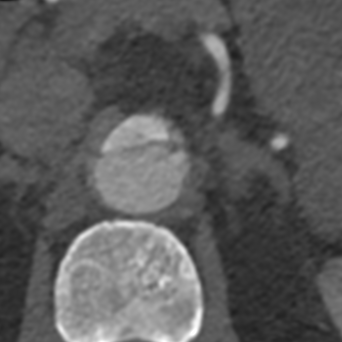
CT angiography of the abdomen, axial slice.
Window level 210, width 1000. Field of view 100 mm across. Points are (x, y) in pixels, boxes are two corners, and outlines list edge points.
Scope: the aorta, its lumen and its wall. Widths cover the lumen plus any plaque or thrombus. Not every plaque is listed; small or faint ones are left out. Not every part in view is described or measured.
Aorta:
Abdominal aorta (95, 115)-(184, 211): dissection, with two lumens, 28 x 25 mm. True lumen: (139, 129), along the anterior wall. False lumen: outline (176, 152) (183, 157) (177, 166) (182, 175) (179, 183) (170, 185) (173, 193) (168, 203) (160, 197) (153, 209) (125, 211) (111, 204) (97, 187) (95, 166) (100, 159) (111, 155) (154, 155) (155, 161) (161, 161), along the posterior wall, about 270 HU.
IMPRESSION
Dissection of the abdominal aorta.